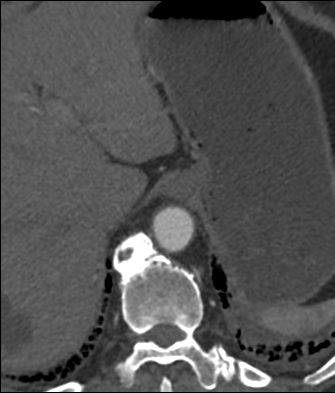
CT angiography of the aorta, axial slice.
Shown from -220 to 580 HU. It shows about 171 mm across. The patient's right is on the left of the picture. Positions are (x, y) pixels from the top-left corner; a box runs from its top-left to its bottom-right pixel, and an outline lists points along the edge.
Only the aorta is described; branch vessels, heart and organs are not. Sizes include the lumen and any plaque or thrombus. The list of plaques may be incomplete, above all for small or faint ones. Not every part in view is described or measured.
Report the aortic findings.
Aorta: (155, 210)-(192, 248)
- finding: no aneurysm, dissection or stenosis
- size: measuring 20 by 19 mm